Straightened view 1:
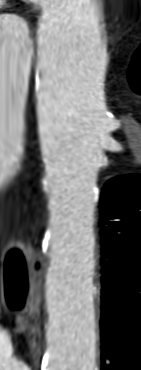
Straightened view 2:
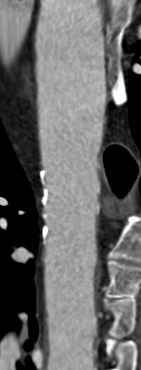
Straightened (curved planar) CT angiography reformats of the aorta in two planes at right angles.
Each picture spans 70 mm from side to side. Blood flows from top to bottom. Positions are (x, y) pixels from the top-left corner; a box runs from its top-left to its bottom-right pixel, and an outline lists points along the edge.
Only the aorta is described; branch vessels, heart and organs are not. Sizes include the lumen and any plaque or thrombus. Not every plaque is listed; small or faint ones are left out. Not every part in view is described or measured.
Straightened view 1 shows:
Aorta from the ascending part to the descending thoracic part (29, 0)-(114, 369): borderline in width in the ascending part, below aneurysm size; no dissection or stenosis, up to about 35 mm wide on this picture. Non-calcified wall material: (46, 266); (97, 271). Wall calcification: (37, 80); (44, 361); (45, 244); (95, 190); (110, 115).
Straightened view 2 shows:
Aorta from the ascending part to the descending thoracic part (36, 0)-(106, 369): not aneurysmal, dissected or narrowed, up to about 34 mm wide on this picture. Non-calcified wall material: (42, 364); (99, 262). Wall calcification: (42, 173); (44, 199); (45, 230).
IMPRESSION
Borderline calibre of the ascending aorta. Atherosclerosis, with calcified plaque and non-calcified plaque or thrombus.